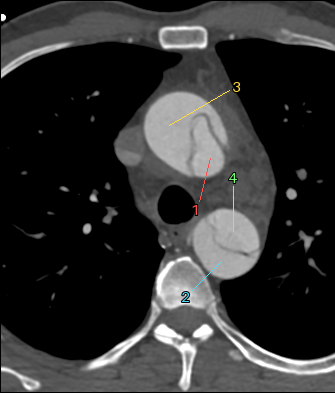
Transverse CT angiography image through the chest.
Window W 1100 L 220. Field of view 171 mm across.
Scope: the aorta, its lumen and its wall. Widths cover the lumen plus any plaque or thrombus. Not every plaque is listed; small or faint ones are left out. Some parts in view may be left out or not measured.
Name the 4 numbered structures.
1. True lumen of the ascending aorta.
2. False lumen of the descending aorta.
3. False lumen of the ascending aorta.
4. True lumen of the descending aorta.
Dissection of the ascending aorta and descending aorta. Stanford type A dissection, since it involves the ascending aorta.